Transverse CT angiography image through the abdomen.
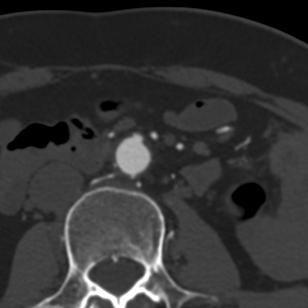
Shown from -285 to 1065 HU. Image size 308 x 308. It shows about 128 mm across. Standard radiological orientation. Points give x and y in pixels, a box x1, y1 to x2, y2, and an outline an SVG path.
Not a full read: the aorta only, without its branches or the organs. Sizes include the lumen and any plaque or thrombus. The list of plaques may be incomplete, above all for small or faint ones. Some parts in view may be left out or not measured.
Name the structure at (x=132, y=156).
Patent lumen of the abdominal aorta.
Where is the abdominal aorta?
x1=116 y1=137 x2=150 y2=175.
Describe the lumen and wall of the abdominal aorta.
Patent lumen: near 610 HU.
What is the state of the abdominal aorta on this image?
Not aneurysmal, dissected or narrowed.
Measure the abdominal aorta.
16 x 15 mm.